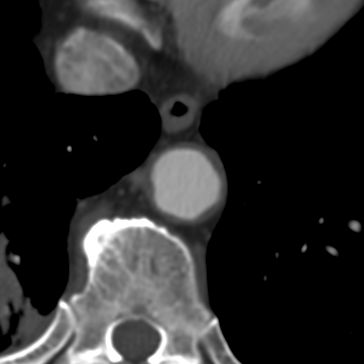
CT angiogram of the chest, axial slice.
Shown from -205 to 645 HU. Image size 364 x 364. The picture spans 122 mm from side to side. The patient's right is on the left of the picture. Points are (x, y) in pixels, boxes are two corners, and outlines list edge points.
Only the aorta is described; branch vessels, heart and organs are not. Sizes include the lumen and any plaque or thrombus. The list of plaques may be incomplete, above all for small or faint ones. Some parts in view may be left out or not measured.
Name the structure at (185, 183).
Patent lumen of the descending aorta.
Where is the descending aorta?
(146, 145)-(223, 222).
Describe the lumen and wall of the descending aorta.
Patent lumen: (185, 183). Non-calcified wall material: (150, 190), on the right side; (215, 165), on the left anterior side.
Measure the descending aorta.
27 x 26 mm.
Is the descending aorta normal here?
No aneurysm, dissection or stenosis.